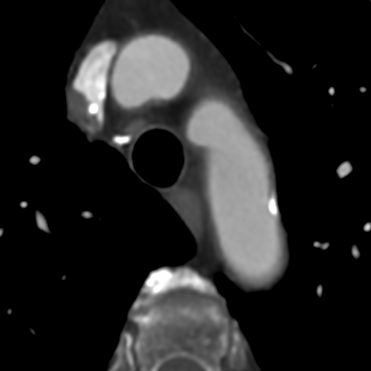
Axial CT angiography image of the upper chest.
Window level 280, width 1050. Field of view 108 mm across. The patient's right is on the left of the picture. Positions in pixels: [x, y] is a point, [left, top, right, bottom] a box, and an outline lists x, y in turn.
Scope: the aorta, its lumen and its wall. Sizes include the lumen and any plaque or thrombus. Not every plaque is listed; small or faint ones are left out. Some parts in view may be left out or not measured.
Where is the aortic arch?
Outline [205, 104, 222, 104, 241, 125, 261, 157, 266, 181, 278, 195, 278, 254, 273, 266, 260, 276, 244, 273, 226, 255, 221, 243, 212, 206, 212, 148, 189, 135, 193, 117].
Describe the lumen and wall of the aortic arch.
Lumen: about 420 HU. Calcified plaque: [272, 207].
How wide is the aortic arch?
Seen along its length, about 19 mm in width.
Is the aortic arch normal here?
No aneurysm, dissection or stenosis.